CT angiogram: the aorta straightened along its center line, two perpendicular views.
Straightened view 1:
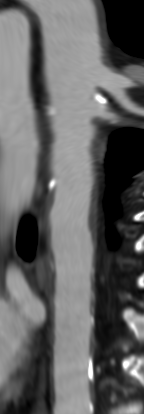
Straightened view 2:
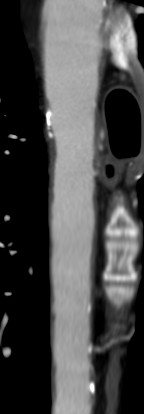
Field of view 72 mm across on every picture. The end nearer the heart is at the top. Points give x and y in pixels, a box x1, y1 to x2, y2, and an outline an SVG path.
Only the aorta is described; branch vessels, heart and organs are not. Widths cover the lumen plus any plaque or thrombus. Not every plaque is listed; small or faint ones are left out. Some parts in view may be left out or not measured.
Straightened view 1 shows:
Aorta from the ascending part to the descending thoracic part outline M27 0H99L105 29L100 39L107 40L103 56L118 70L105 92L108 105L100 117L93 118L95 136L89 150L91 169L98 178L90 306L92 413L51 412L52 232L46 215L53 139L46 104L42 23Z: no aneurysm, dissection or stenosis, up to about 32 mm wide on this picture. Non-calcified wall material: (x=48, y=98); outline M93 186L97 190L94 194L96 198L95 236H92L88 225Z; outline M92 0H99L103 7L102 24L105 30L102 37L98 33L97 14Z. Wall calcification: (x=52, y=183); (x=90, y=371); (x=90, y=407); (x=102, y=100).
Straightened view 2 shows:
Aorta from the ascending part to the descending thoracic part x1=34 y1=0 x2=111 y2=413: single lumen, without aneurysm or stenosis, greatest width here about 30 mm. Non-calcified wall material: (x=40, y=39); (x=97, y=149). Wall calcification: (x=48, y=115); (x=92, y=387).
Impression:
No aneurysm, dissection or stenosis here. Atherosclerosis, with calcified plaque and non-calcified plaque or thrombus.